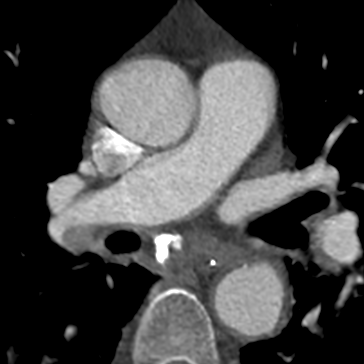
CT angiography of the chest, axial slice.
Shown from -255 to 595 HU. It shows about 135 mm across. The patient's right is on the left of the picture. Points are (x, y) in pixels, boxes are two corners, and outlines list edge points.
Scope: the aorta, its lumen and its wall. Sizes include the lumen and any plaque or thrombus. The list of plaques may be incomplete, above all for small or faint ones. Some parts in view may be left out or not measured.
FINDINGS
Proximal ascending aorta (100, 61)-(189, 145): single lumen, without aneurysm or stenosis, diameter about 33 mm.
Descending thoracic aorta (213, 262)-(290, 338): no aneurysm, dissection or stenosis, about 29 mm across. Contrast-filled lumen: outline (258, 264) (265, 264) (274, 271) (281, 285) (281, 305) (277, 320) (268, 331) (248, 335) (231, 327) (219, 316) (215, 296) (217, 287) (228, 274). Non-calcified wall material: outline (279, 275) (285, 279) (290, 291) (290, 309) (285, 321) (276, 328) (284, 294) (277, 277), along the left wall.
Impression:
No aneurysm, dissection or stenosis here. Atherosclerosis, with non-calcified plaque or thrombus.